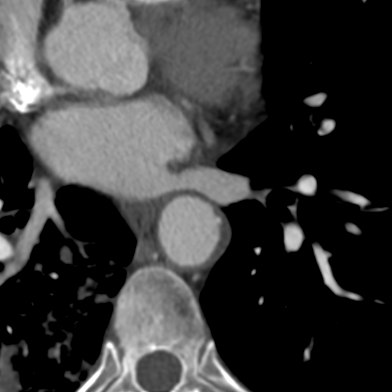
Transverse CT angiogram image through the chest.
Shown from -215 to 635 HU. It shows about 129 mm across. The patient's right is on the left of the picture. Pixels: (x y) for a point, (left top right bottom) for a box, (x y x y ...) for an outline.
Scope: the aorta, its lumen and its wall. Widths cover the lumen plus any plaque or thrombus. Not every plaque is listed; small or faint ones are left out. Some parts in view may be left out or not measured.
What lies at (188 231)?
Patent lumen of the descending aorta.
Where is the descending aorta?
Outline (178 196 210 204 224 220 224 245 207 262 179 266 168 257 160 243 158 224 162 210).
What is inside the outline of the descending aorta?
Patent lumen: near 320 HU.
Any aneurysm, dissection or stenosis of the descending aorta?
Not aneurysmal, dissected or narrowed.
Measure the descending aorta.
24 x 22 mm.